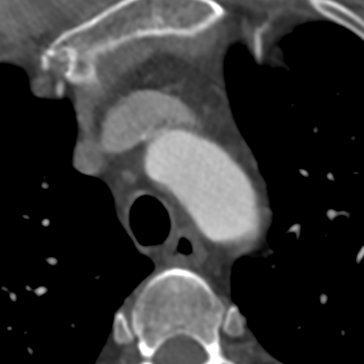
Transverse CT angiogram image through the upper chest.
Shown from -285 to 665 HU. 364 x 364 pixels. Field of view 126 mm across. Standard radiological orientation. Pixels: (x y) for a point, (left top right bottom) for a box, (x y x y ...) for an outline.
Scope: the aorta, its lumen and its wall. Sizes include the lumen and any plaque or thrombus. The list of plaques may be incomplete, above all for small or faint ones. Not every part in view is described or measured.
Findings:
Aortic arch outline (164 126 191 131 215 143 244 172 256 198 256 221 244 233 236 237 207 237 191 217 185 189 180 182 161 173 147 161 147 134 153 128): not aneurysmal, dissected or narrowed, seen along its length, about 23 mm in width.
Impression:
No aneurysm, dissection or stenosis here.